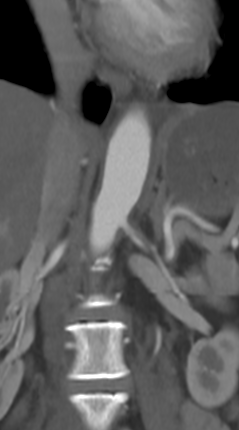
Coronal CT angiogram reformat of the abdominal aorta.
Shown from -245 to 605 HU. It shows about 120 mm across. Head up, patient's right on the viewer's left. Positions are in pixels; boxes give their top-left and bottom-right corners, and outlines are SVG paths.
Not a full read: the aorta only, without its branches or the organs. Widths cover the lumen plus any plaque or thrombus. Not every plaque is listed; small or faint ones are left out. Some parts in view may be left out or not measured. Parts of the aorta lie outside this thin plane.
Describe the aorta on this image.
Abdominal aorta outline M130 115L142 117L149 135V156L145 178L134 204L126 215L124 224L115 230L114 236L105 249L95 251L91 244L93 209L103 186L108 148L117 128Z: not aneurysmal, dissected or narrowed, greatest width here about 20 mm.